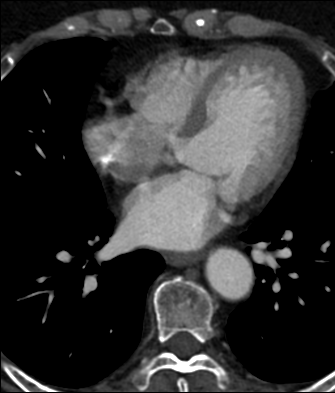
CT angiogram of the chest, axial slice.
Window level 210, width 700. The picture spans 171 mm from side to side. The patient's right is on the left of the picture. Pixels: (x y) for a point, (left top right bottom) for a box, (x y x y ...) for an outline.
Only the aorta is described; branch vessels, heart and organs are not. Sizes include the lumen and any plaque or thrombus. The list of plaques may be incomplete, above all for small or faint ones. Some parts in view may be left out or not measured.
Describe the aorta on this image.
Descending aorta: (208 250 251 296)
- finding: not aneurysmal, dissected or narrowed
- size: measuring 25 by 21 mm